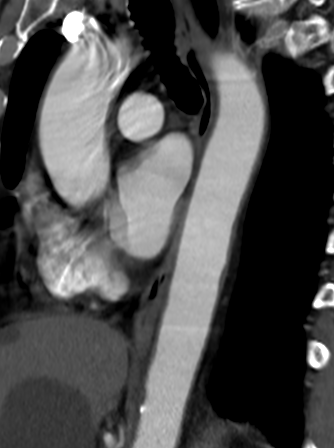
Oblique sagittal (candy-cane) CT angiogram reformat of the thoracic aorta.
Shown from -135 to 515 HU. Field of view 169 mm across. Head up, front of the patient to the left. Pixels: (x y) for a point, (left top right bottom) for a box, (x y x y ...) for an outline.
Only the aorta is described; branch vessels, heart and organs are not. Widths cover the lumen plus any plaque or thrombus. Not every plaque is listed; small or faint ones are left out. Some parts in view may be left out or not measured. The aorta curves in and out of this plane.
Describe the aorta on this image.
Ascending aorta (40 33 129 191): no aneurysm, dissection or stenosis, up to about 32 mm wide on this picture.
Aorta from the descending thoracic part to the diaphragm outline (232 54 261 81 255 83 263 110 261 138 236 208 235 230 221 269 224 284 216 292 174 445 137 447 142 405 148 396 149 373 163 323 161 309 169 300 189 204 220 114 213 61): no aneurysm, dissection or stenosis, up to about 25 mm wide on this picture. Non-calcified wall material: (256 79). Wall calcification: (142 409).